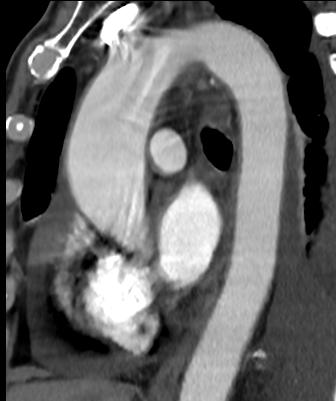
CT angiography, oblique sagittal view along the aortic arch.
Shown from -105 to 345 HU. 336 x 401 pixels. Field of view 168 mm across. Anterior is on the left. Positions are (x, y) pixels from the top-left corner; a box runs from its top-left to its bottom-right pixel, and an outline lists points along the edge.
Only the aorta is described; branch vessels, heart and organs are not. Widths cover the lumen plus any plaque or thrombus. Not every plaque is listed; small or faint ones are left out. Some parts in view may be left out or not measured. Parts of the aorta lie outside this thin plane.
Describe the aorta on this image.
Aorta from the ascending part to the descending thoracic part outline (214, 22) (247, 32) (280, 75) (284, 206) (266, 293) (224, 400) (180, 400) (232, 263) (240, 105) (201, 59) (180, 67) (146, 133) (143, 218) (76, 201) (67, 157) (82, 102) (108, 61) (113, 39) (131, 27) (143, 27) (138, 30) (144, 38) (154, 39) (167, 30): borderline calibre in the ascending part; not dissected or narrowed, greatest width here about 38 mm.